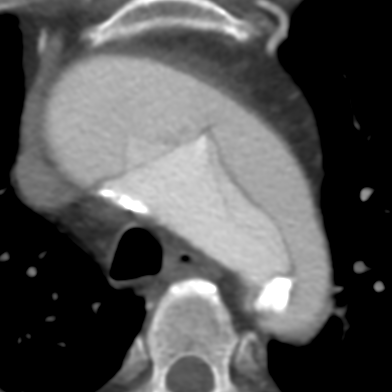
Transverse CT angiography image through the upper chest.
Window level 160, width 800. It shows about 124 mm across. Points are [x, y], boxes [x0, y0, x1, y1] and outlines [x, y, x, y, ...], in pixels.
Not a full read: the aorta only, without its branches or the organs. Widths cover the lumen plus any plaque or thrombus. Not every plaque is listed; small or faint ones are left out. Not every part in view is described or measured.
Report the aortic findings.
Aortic arch outline [131, 46, 175, 48, 227, 71, 247, 91, 260, 123, 291, 156, 306, 184, 332, 284, 332, 309, 314, 331, 265, 331, 250, 305, 250, 290, 236, 272, 174, 231, 121, 210, 76, 182, 53, 157, 44, 133, 53, 88, 79, 62]: dissection, seen along its length, about 52 mm in width. True lumen: [216, 216]. False lumen: [124, 110], about 300 HU. Non-calcified plaque or thrombus: [210, 74], about 40 HU. Calcified plaque: [133, 206]; [278, 294].